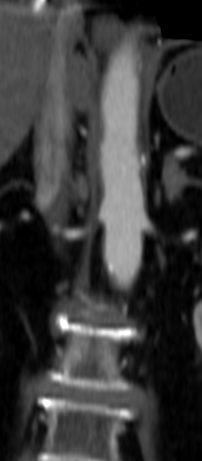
Coronal CT angiogram reformat of the abdominal aorta.
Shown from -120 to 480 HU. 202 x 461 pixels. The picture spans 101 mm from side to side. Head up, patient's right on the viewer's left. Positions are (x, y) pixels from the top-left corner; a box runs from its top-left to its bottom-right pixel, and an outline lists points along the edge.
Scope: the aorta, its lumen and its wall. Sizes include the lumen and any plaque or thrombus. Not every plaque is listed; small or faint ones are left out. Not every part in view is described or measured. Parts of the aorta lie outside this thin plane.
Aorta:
Aorta from the diaphragm to the abdominal part outline (124, 36) (134, 36) (138, 45) (130, 47) (145, 61) (134, 74) (134, 144) (144, 149) (138, 178) (147, 222) (128, 283) (107, 269) (105, 184) (97, 162) (105, 139) (104, 71) (125, 48): single lumen, without aneurysm or stenosis, cut off-center by this plane. Non-calcified plaque or thrombus: outline (126, 36) (134, 36) (135, 44) (124, 45); outline (133, 49) (138, 49) (141, 54) (141, 59) (137, 63) (134, 62); (138, 70).
Summary:
No aneurysm, dissection or stenosis here. Non-calcified plaque or thrombus.